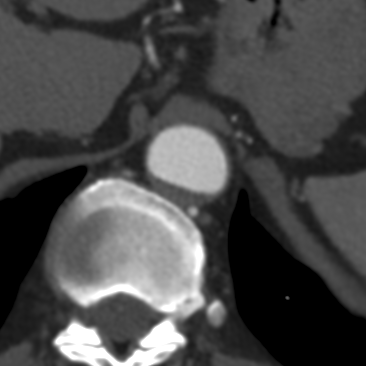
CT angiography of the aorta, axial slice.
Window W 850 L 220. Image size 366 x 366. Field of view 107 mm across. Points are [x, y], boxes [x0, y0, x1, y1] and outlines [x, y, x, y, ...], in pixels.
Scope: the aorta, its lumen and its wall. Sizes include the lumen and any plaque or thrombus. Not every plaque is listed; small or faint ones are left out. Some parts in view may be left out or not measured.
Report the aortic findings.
Aorta: outline [170, 126, 207, 130, 226, 156, 224, 186, 200, 203, 182, 203, 165, 196, 149, 173, 149, 144]
- finding: not aneurysmal, dissected or narrowed
- size: diameter about 23 mm
- non-calcified wall material: outline [158, 180, 205, 195, 206, 199, 200, 203, 175, 201, 156, 187], along the posterior wall, about 60 HU